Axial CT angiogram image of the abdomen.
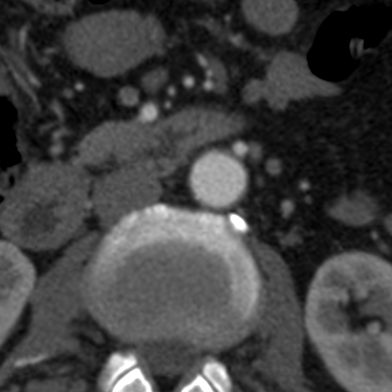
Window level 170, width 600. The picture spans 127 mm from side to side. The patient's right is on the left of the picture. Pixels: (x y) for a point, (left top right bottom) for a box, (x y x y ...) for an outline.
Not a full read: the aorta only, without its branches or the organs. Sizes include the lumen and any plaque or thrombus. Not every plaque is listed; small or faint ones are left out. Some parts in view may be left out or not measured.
Findings:
Abdominal aorta (193 155 244 206): not aneurysmal, dissected or narrowed, about 17 mm across. Lumen: near 260 HU.
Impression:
No aneurysm, dissection or stenosis here.